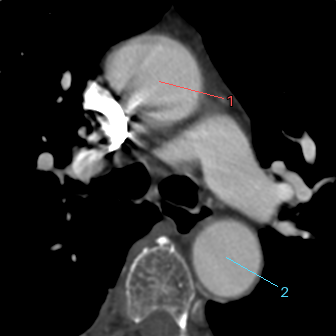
CT angiography of the chest, axial slice.
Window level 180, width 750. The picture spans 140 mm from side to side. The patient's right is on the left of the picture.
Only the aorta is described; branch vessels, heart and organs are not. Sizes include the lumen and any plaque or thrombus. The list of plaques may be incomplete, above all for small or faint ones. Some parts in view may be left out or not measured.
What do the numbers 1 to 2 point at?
1. Patent lumen of the ascending aorta.
2. Patent lumen of the descending aorta.
No dissection or stenosis here.